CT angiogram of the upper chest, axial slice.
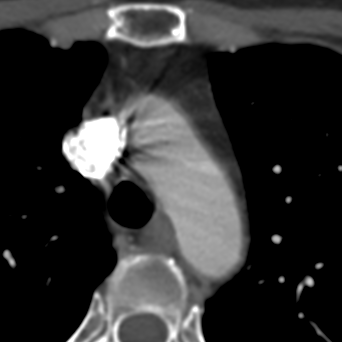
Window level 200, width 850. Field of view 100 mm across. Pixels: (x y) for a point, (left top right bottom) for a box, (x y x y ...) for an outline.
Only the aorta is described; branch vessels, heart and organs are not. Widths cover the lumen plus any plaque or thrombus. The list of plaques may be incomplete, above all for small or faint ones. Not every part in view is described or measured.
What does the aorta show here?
Aortic arch: outline (140 97 159 97 169 102 224 171 240 217 240 259 224 275 202 275 186 261 170 217 142 174 147 151 133 142 131 117 131 104)
- finding: unremarkable
- size: seen along its length, about 20 mm in width